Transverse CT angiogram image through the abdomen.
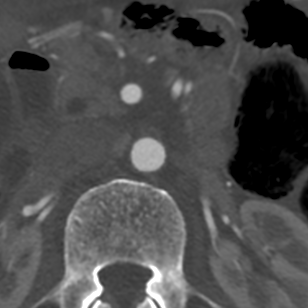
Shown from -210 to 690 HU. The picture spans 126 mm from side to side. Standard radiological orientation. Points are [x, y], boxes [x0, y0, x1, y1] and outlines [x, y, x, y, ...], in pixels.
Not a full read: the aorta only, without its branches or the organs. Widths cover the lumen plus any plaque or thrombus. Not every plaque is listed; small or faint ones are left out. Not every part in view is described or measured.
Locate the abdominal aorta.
[132, 138, 163, 170].
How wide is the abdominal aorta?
Diameter about 13 mm.
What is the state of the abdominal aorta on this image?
Not aneurysmal, dissected or narrowed.
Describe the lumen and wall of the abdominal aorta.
Contrast-filled lumen: about 410 HU.